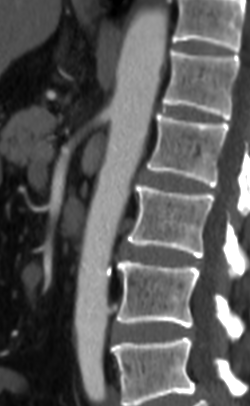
Sagittal CT angiography reformat of the abdominal aorta.
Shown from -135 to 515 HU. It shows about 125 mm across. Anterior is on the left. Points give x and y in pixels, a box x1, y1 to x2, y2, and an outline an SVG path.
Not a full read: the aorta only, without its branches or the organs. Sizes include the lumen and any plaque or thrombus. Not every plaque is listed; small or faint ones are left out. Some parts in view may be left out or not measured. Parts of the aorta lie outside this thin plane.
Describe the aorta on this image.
Aorta from the descending thoracic part to the abdominal part outline M137 0L168 3L163 13V59L135 177L127 188L108 258L111 276L106 285L102 372H81L74 323L78 274L96 194L93 188L107 154L111 124L105 112L115 96L125 26Z: not aneurysmal, dissected or narrowed, up to about 20 mm wide on this picture. Non-calcified wall material: outline M137 0H164L163 2L167 5L163 12L144 10L126 30L128 14L132 12Z. Wall calcification: (x=108, y=272).